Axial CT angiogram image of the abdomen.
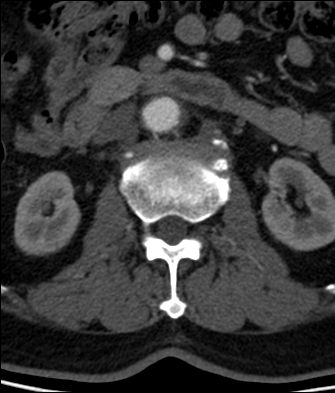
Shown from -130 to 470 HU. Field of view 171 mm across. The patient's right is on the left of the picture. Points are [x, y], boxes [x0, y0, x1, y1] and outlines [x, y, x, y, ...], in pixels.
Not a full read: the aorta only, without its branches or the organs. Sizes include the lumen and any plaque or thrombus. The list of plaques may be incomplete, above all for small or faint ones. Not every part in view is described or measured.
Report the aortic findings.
Abdominal aorta outline [161, 97, 168, 97, 177, 103, 178, 124, 168, 130, 153, 131, 143, 120, 143, 109, 153, 100]: not aneurysmal, dissected or narrowed, about 19 mm across. Lumen: near 260 HU.